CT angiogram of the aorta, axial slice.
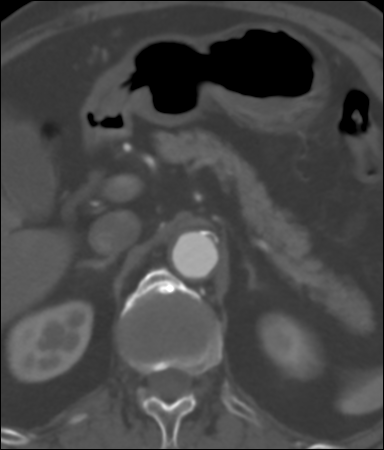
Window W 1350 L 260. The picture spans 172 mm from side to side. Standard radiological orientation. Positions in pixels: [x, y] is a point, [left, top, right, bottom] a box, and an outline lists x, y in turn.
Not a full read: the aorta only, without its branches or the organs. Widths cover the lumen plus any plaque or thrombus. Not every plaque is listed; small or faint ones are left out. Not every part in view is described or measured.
Findings:
Aorta [173, 230, 218, 278]: single lumen, without aneurysm or stenosis, measuring 22 by 20 mm. Calcified plaque: [203, 233], along the anterior wall.
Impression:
No aneurysm, dissection or stenosis here. Atherosclerosis, with calcified plaque.